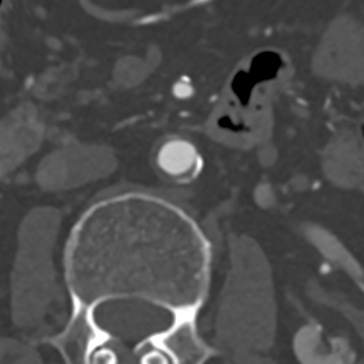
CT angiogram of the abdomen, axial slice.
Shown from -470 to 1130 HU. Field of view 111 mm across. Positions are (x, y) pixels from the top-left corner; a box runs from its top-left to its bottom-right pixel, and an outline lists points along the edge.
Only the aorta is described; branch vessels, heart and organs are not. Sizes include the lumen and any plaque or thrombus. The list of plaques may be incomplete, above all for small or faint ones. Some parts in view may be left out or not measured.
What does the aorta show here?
Abdominal aorta (154, 131)-(201, 183): no aneurysm, dissection or stenosis, measuring 16 by 14 mm. Contrast-filled lumen: (175, 158). Wall calcification: (199, 163), on the left posterior side.